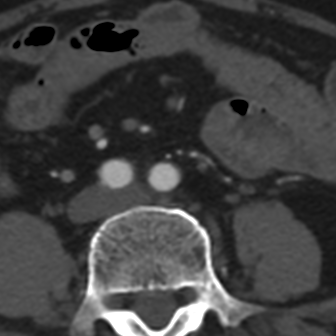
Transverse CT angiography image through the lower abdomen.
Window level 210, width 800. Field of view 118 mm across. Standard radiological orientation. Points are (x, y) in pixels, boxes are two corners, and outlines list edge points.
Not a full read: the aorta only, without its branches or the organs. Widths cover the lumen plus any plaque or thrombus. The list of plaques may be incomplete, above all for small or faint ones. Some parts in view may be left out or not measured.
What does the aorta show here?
[{"segment": "right iliac artery", "location": "(106, 162)-(130, 186)", "finding": "single lumen, without aneurysm or stenosis", "size": "short axis about 8 mm (oblique cut)"},
{"segment": "left iliac artery", "location": "(152, 166)-(174, 188)", "finding": "not aneurysmal, dissected or narrowed", "size": "measuring 9 by 8 mm", "patent lumen": "about 340 HU"}]